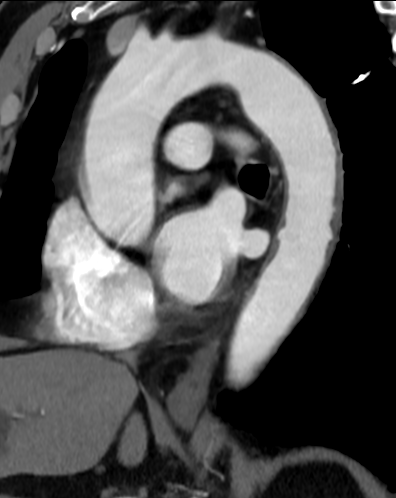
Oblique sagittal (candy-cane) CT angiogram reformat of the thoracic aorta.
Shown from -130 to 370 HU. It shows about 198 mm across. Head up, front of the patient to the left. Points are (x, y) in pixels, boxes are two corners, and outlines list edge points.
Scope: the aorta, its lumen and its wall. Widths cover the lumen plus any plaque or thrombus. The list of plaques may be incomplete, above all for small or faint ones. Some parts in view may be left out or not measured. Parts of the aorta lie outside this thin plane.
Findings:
Aorta from the ascending part to the descending thoracic part (82, 26)-(342, 382): mildly dilated in the descending part. Non-calcified wall material: (286, 197); outline (335, 211) (338, 222) (337, 234) (333, 248) (327, 253) (331, 231) (330, 219); outline (336, 176) (339, 178) (339, 194) (342, 196) (337, 209) (333, 205).
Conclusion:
Mild dilatation of the descending thoracic aorta. Atherosclerosis, with non-calcified plaque or thrombus.